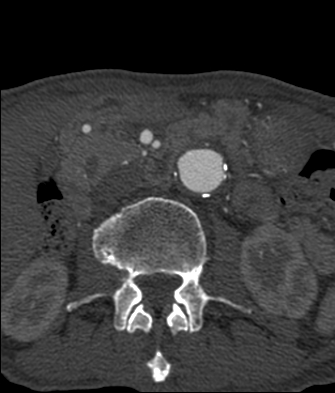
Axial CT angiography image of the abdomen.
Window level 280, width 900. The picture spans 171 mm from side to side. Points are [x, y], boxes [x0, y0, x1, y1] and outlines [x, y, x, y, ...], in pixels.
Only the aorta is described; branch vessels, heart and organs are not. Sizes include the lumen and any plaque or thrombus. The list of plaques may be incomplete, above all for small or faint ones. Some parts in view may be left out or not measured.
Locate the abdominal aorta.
[178, 148, 227, 198].
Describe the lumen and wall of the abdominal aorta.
Patent lumen: near 410 HU. Calcified plaque: [205, 195], along the posterior wall; [224, 176], on the left side; [225, 167], on the left side.
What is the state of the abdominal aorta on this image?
No aneurysm, dissection or stenosis.
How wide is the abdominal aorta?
About 24 mm across.